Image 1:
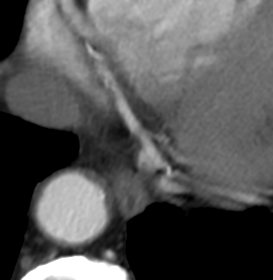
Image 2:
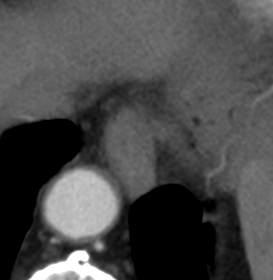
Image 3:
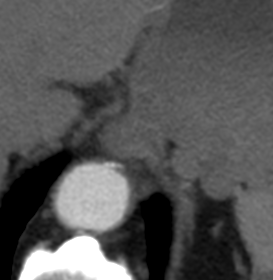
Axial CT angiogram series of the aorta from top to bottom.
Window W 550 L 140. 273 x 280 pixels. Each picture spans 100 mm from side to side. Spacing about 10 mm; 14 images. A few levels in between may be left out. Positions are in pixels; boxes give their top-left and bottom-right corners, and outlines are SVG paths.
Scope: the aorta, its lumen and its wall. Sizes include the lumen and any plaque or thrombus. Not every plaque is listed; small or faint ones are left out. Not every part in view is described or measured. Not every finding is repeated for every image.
Image 2. Aorta x1=48 y1=168 x2=118 y2=235: no aneurysm, dissection or stenosis, measuring 27 by 24 mm.
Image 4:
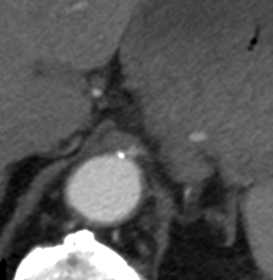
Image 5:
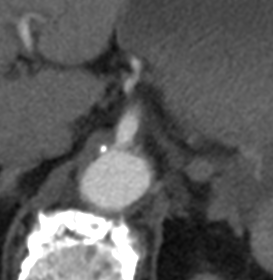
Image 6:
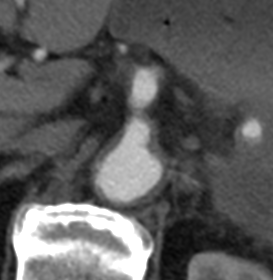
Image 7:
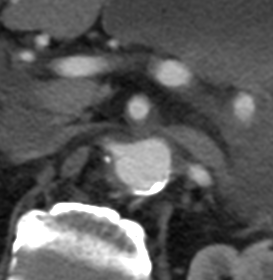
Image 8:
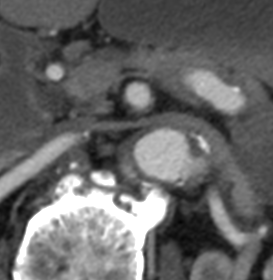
Image 4. Aorta x1=70 y1=152 x2=138 y2=220: no aneurysm, dissection or stenosis, 27 x 23 mm. Wall calcification: (x=121, y=155), on the left anterior side.
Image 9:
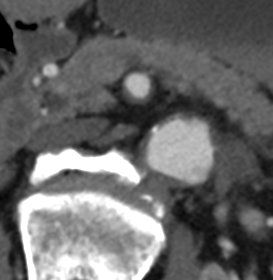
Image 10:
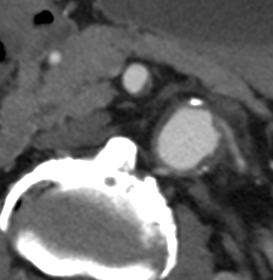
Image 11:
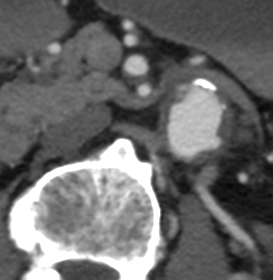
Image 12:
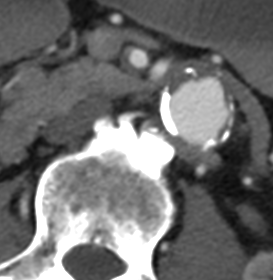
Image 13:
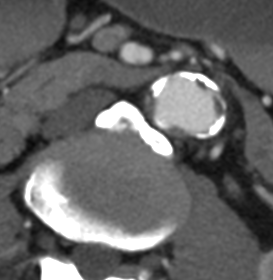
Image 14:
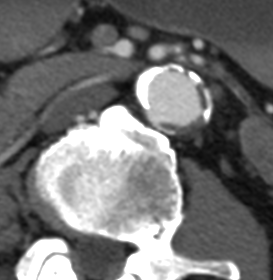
Image 14. Abdominal aorta x1=138 y1=64 x2=210 y2=134: not aneurysmal, dissected or narrowed, about 24 mm wide, cut at a slant. Patent lumen: (x=172, y=98). Non-calcified wall material: (x=192, y=127), on the left posterior side; (x=200, y=95), on the left side. Wall calcification: (x=143, y=81), along the right anterior wall; (x=194, y=76), along the left anterior wall; (x=207, y=113), on the left side.
Impression:
Mild dilatation of the abdominal aorta, seen from images 12 to 13. No dissection or stenosis on these images. Atherosclerosis, with calcified plaque and non-calcified plaque or thrombus.